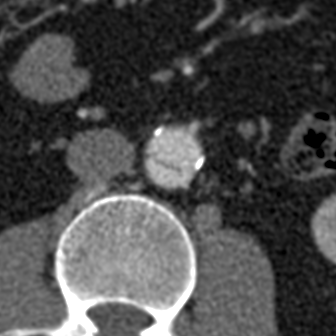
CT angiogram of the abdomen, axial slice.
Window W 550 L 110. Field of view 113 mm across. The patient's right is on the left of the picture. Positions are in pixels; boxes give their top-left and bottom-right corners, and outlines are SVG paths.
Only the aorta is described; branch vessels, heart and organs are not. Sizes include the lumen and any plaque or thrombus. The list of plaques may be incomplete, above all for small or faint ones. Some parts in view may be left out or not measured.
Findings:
Abdominal aorta x1=148 y1=129 x2=204 y2=185: dissection, about 19 mm across. True lumen: (x=174, y=147), about 210 HU. False lumen: (x=164, y=176), along the right posterior wall, about 220 HU. Wall calcification: (x=158, y=131), on the right anterior side; (x=199, y=163), on the left side.
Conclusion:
Dissection of the abdominal aorta. Calcified plaque.